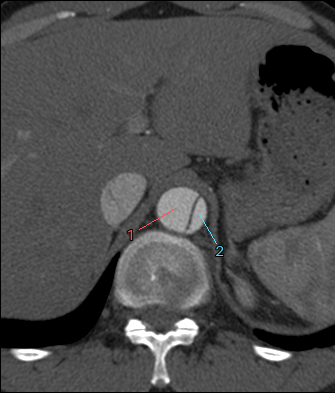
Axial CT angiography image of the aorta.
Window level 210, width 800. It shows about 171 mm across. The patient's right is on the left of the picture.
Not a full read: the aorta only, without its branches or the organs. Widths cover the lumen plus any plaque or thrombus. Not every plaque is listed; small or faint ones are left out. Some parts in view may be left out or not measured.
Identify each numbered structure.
1. False lumen of the aorta.
2. True lumen of the aorta.
Dissection of the aorta.